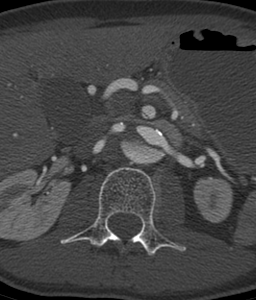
Transverse CT angiogram image through the abdomen.
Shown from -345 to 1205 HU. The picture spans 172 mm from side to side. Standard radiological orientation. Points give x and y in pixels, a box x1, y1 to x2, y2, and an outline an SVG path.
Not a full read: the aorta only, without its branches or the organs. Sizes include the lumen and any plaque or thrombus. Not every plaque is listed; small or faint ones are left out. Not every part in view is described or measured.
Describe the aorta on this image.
Abdominal aorta x1=121 y1=125 x2=173 y2=164: dissection, short axis about 25 mm (oblique cut). True lumen: (x=156, y=136), on the left anterior side, about 570 HU. False lumen: (x=141, y=154), on the right posterior side, near 450 HU. Calcified plaque: (x=159, y=133), along the left anterior wall.